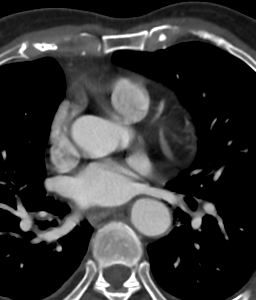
Axial CT angiography image of the chest.
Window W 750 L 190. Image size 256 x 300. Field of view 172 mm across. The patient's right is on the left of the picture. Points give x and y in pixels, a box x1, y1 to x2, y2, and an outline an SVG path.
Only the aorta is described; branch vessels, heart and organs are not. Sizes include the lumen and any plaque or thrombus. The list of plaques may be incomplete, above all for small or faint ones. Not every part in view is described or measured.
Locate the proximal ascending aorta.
x1=71 y1=115 x2=133 y2=158.
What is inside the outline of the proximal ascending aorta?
Lumen: about 370 HU.
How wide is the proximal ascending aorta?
Short axis about 28 mm (oblique cut).
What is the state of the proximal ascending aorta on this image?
Not aneurysmal, dissected or narrowed.
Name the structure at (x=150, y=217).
Lumen of the descending aorta.
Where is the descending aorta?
x1=131 y1=198 x2=170 y2=235.
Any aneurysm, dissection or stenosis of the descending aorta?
No aneurysm, dissection or stenosis.
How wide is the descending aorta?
29 x 25 mm.
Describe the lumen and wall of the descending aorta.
Lumen: about 340 HU.